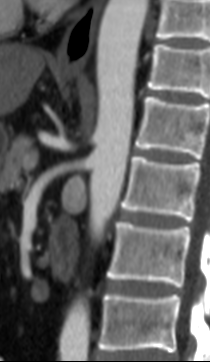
Sagittal CT angiography reformat of the abdominal aorta.
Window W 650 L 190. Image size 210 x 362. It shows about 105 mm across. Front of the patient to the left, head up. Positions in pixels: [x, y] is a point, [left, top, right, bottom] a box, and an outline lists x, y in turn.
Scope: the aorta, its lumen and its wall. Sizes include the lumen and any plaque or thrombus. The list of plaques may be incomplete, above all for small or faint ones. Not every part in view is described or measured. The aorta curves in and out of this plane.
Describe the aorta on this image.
Aorta from the descending thoracic part to the abdominal part outline [110, 0, 146, 0, 146, 10, 136, 45, 132, 82, 131, 130, 123, 181, 116, 204, 104, 220, 102, 228, 94, 229, 91, 218, 93, 170, 90, 168, 90, 158, 96, 148, 94, 133, 100, 108, 97, 75, 98, 40, 105, 10]: no aneurysm, dissection or stenosis, up to about 20 mm wide on this picture.
Abdominal aorta [58, 307, 88, 360]: no aneurysm, dissection or stenosis, greatest width here about 14 mm.